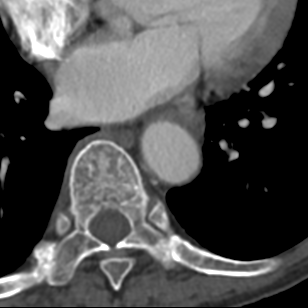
Transverse CT angiography image through the chest.
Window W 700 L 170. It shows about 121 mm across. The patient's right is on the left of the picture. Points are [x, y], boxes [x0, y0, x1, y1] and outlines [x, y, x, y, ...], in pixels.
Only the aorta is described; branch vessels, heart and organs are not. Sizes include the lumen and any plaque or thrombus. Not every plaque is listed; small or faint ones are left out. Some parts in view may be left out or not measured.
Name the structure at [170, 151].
Patent lumen of the descending aorta.
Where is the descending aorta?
[143, 122, 196, 181].
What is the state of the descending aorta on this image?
No aneurysm, dissection or stenosis.
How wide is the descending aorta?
Short axis about 19 mm (oblique cut).
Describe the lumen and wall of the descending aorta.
Patent lumen: near 260 HU.